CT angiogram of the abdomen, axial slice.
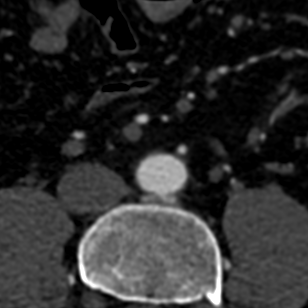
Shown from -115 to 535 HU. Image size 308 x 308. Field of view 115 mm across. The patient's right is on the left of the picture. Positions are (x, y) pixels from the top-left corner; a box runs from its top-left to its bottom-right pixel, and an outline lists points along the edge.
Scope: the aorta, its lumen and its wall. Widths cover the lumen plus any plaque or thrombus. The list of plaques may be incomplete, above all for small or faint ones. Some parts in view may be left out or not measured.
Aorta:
Abdominal aorta (139, 154)-(184, 193): single lumen, without aneurysm or stenosis, 18 x 15 mm. Lumen: about 320 HU.
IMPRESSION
No aneurysm, dissection or stenosis here.